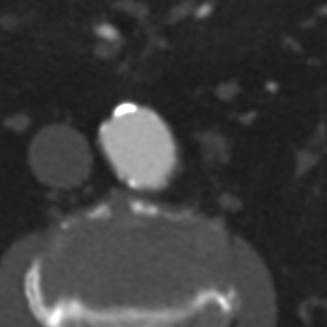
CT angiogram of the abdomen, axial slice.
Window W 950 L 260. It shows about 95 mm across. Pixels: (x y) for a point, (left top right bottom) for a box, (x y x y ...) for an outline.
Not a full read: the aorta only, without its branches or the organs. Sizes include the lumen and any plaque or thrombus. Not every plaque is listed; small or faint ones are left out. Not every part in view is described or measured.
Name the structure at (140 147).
Contrast-filled lumen of the abdominal aorta.
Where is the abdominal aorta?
(97 107 174 189).
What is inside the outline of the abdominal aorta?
Contrast-filled lumen: about 410 HU. Calcified plaque: (124 108), on the anterior side; (132 182), on the posterior side.
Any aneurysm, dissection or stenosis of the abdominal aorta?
Single lumen, without aneurysm or stenosis.
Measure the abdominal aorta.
Short axis about 20 mm (oblique cut).